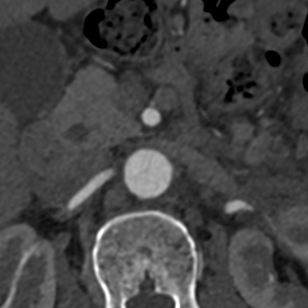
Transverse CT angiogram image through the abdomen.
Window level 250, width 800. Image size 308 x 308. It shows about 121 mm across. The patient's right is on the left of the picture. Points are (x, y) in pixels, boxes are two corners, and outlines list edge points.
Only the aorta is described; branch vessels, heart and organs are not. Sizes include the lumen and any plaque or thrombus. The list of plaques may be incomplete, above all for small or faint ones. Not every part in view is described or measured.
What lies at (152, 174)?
Contrast-filled lumen of the abdominal aorta.
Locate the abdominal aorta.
(125, 149)-(170, 198).
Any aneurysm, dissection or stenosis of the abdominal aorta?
Single lumen, without aneurysm or stenosis.
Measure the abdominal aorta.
20 x 18 mm.
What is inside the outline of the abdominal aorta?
Contrast-filled lumen: about 370 HU.